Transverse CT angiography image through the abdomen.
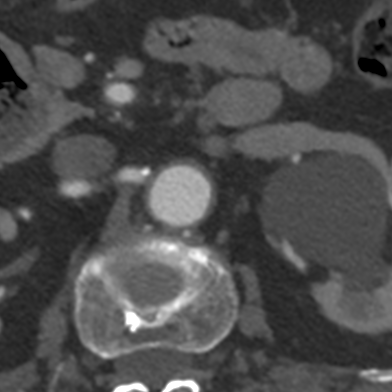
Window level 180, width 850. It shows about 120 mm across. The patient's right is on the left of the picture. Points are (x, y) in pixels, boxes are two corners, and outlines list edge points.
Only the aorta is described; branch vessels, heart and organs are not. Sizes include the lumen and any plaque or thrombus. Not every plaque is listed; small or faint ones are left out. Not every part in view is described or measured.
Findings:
Abdominal aorta outline (169, 167) (187, 167) (209, 187) (205, 209) (187, 225) (165, 223) (149, 205) (149, 178): not aneurysmal, dissected or narrowed, diameter about 19 mm. Patent lumen: about 330 HU.
Impression:
No aneurysm, dissection or stenosis here.